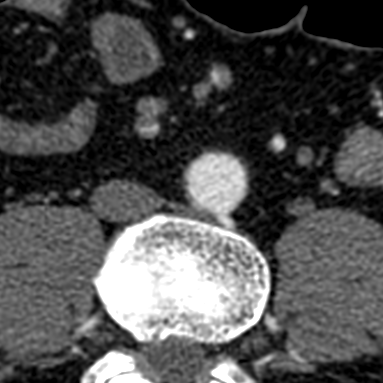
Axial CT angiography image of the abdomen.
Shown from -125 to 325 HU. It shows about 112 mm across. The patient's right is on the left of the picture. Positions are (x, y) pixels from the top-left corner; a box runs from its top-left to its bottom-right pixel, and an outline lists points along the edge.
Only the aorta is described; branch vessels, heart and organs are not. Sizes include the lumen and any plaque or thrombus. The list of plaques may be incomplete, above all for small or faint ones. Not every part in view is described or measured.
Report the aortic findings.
Abdominal aorta (187, 153)-(244, 214): single lumen, without aneurysm or stenosis, about 18 mm across.